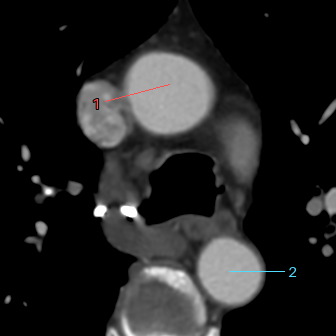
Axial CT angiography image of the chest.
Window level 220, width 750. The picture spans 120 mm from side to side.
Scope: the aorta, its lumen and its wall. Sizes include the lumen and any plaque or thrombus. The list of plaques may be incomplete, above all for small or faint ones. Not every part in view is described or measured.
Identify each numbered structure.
1. Lumen of the ascending aorta.
2. Lumen of the descending thoracic aorta.
No aneurysm, dissection or stenosis here.